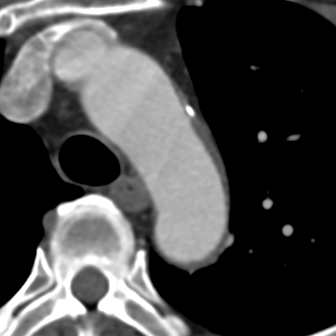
CT angiography of the upper chest, axial slice.
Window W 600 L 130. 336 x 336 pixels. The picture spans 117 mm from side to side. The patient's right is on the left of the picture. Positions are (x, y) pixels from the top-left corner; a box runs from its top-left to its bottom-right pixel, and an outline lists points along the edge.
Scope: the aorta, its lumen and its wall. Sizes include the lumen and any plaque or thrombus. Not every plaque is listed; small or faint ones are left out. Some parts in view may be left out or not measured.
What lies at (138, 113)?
Patent lumen of the aortic arch.
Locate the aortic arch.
Outline (79, 32) (95, 32) (110, 46) (128, 48) (150, 59) (207, 127) (226, 171) (226, 189) (222, 194) (226, 245) (205, 266) (177, 266) (160, 247) (160, 210) (135, 162) (94, 123) (86, 109) (81, 85) (56, 74) (58, 53).
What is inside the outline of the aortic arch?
Patent lumen: about 240 HU. Non-calcified wall material: outline (198, 119) (207, 127) (224, 161) (225, 185) (221, 185) (210, 156) (190, 127) (190, 122); outline (221, 235) (226, 236) (226, 245) (210, 262) (205, 266) (187, 265) (187, 261) (201, 259) (212, 250). Wall calcification: (189, 110).
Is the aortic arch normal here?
Single lumen, without aneurysm or stenosis.
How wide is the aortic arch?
Seen along its length, about 29 mm in width.